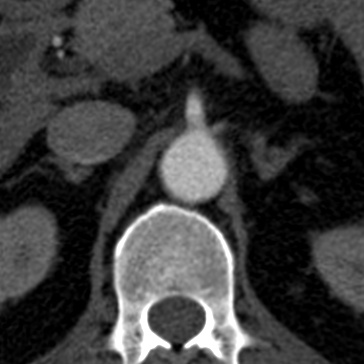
CT angiogram of the aorta, axial slice.
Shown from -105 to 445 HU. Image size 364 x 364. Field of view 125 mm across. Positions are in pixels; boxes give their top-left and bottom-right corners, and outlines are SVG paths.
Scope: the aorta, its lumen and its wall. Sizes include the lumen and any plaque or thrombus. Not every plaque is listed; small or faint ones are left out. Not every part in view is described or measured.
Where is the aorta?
x1=163 y1=129 x2=226 y2=200.
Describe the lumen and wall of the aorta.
Contrast-filled lumen: near 270 HU.
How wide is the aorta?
About 23 mm across.
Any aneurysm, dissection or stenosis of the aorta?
Single lumen, without aneurysm or stenosis.